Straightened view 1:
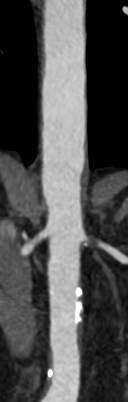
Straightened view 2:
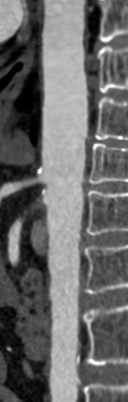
Straightened (curved planar) CT angiogram reformats of the aorta in two planes at right angles.
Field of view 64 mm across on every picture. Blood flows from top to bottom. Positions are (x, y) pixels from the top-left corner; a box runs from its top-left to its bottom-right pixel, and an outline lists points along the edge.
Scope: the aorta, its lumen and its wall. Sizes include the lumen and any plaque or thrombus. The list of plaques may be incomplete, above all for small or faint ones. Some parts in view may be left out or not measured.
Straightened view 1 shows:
Aorta from the descending thoracic part to the abdominal part outline (46, 0) (82, 0) (83, 11) (82, 151) (88, 174) (85, 214) (80, 216) (85, 239) (78, 243) (77, 259) (82, 338) (77, 346) (74, 401) (42, 401) (50, 390) (48, 371) (53, 367) (51, 240) (41, 235) (49, 220) (43, 204) (47, 202) (42, 94): no aneurysm, dissection or stenosis, up to about 22 mm wide on this picture. Non-calcified plaque or thrombus: (79, 334); outline (84, 164) (87, 165) (88, 174) (83, 205) (85, 213) (82, 214) (79, 201) (79, 179). Calcified plaque: (50, 373); (79, 291).
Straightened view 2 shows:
Aorta from the descending thoracic part to the abdominal part outline (45, 0) (83, 0) (82, 30) (88, 37) (82, 48) (86, 133) (77, 246) (75, 352) (80, 361) (75, 401) (52, 401) (48, 211) (35, 206) (45, 188) (34, 182) (43, 164): no aneurysm, dissection or stenosis, greatest width here about 22 mm. Non-calcified plaque or thrombus: (40, 205); (85, 37). Calcified plaque: (39, 171).
Summary:
No aneurysm, dissection or stenosis here. Atherosclerosis, with calcified and non-calcified wall material.